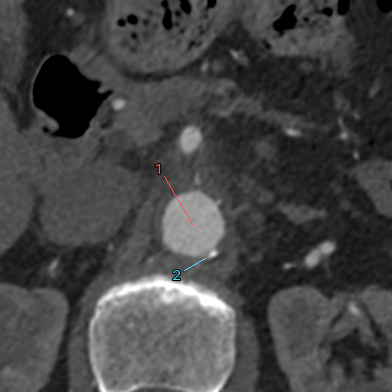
Transverse CT angiography image through the aorta.
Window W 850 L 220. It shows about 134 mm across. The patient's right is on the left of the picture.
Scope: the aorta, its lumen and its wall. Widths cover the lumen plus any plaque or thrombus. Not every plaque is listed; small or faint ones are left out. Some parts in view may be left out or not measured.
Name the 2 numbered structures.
1. Patent lumen of the aorta.
2. Calcified plaque in the aorta.
No aneurysm, dissection or stenosis here. Calcified plaque.